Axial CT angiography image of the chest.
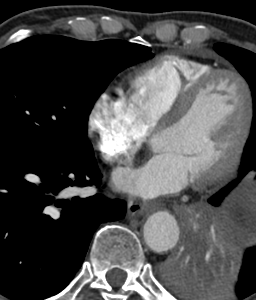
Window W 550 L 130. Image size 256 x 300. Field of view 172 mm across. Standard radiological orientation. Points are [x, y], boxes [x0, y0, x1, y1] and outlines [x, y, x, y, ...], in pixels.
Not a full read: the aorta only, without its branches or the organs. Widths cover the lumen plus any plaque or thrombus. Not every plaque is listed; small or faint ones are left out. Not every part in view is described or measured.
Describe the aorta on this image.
Descending thoracic aorta [144, 212, 178, 250]: not aneurysmal, dissected or narrowed, diameter about 25 mm. Lumen: about 220 HU.